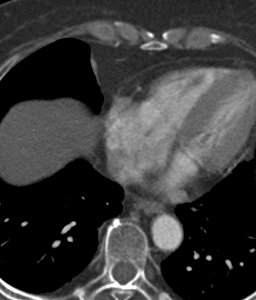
Axial CT angiography image of the chest.
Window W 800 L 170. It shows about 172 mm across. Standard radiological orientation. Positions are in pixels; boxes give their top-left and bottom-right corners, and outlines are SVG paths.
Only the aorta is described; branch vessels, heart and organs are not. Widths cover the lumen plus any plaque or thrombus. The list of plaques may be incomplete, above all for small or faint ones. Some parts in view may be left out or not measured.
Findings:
Descending thoracic aorta x1=153 y1=215 x2=181 y2=249: single lumen, without aneurysm or stenosis, about 19 mm wide, cut at a slant.
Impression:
No aneurysm, dissection or stenosis here.